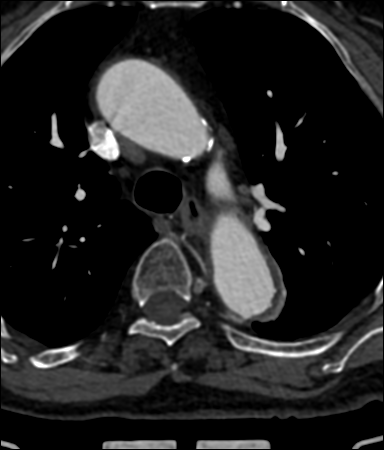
Transverse CT angiogram image through the chest.
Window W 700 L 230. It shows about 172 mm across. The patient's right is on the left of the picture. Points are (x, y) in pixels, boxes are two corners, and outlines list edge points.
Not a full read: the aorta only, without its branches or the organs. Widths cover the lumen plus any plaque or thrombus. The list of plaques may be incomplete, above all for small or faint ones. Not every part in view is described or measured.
Aorta:
Ascending aorta outline (128, 60) (145, 62) (159, 69) (180, 88) (191, 105) (212, 128) (213, 145) (208, 153) (199, 153) (188, 161) (180, 161) (173, 155) (132, 140) (111, 125) (99, 105) (99, 84) (113, 66): single lumen, without dissection or stenosis; this cut does not show the true width, cut lengthwise, about 32 mm wide. Contrast-filled lumen: near 340 HU. Wall calcification: (186, 159); (210, 143).
Descending aorta outline (222, 218) (239, 218) (247, 221) (255, 229) (260, 242) (269, 251) (278, 267) (278, 302) (265, 315) (245, 317) (232, 309) (224, 301) (210, 275) (206, 260) (207, 237): no aneurysm, dissection or stenosis, short axis about 29 mm (oblique cut). Contrast-filled lumen: (242, 277). Non-calcified plaque or thrombus: outline (207, 246) (211, 247) (213, 272) (209, 271) (206, 260), on the right side; outline (240, 219) (247, 221) (255, 229) (258, 240) (267, 252) (260, 253) (254, 238) (243, 227), on the anterior side; outline (270, 260) (278, 267) (279, 287) (273, 287) (266, 265) (266, 261), on the left side.
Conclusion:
No dissection or stenosis here. Atherosclerosis, with calcified and non-calcified wall material.